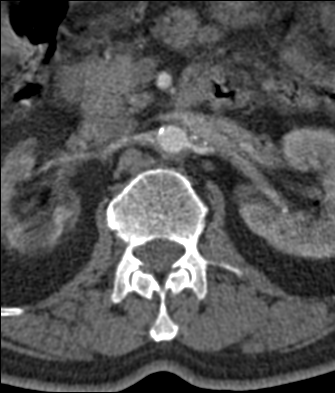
Transverse CT angiogram image through the abdomen.
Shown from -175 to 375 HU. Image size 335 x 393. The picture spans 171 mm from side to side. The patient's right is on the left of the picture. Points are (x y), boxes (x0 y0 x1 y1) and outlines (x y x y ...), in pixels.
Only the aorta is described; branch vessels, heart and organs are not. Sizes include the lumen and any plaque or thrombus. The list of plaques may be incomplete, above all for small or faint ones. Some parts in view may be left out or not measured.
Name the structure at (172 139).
Contrast-filled lumen of the abdominal aorta.
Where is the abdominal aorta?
Outline (162 126 181 128 190 136 189 150 184 155 170 158 151 143 151 137).
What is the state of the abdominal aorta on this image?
No aneurysm, dissection or stenosis.
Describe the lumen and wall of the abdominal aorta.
Contrast-filled lumen: outline (168 126 184 130 190 143 189 146 181 148 177 152 164 150 156 138 157 134 161 134). Non-calcified plaque or thrombus: outline (184 148 187 148 188 151 178 158 170 158 160 151 162 149 166 152 177 153), along the posterior wall, near 50 HU.
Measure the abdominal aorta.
Measuring 20 by 16 mm.